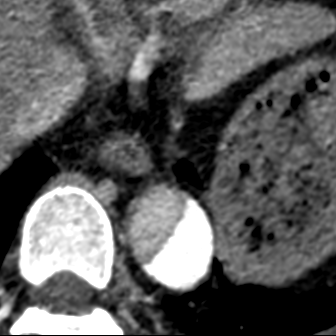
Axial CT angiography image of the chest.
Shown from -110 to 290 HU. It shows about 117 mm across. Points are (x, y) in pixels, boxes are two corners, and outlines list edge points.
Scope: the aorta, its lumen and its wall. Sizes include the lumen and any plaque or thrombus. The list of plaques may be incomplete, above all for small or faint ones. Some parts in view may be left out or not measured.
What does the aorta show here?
Descending aorta outline (156, 192) (179, 192) (191, 198) (204, 211) (212, 229) (208, 269) (185, 289) (169, 287) (149, 275) (136, 252) (132, 237) (134, 214) (138, 206): dissected, with a true and a false lumen, measuring 35 by 28 mm. True lumen: outline (165, 192) (171, 192) (181, 206) (181, 212) (175, 218) (177, 224) (164, 232) (164, 239) (157, 240) (157, 247) (138, 252) (138, 240) (150, 240) (157, 234) (147, 233) (144, 228) (141, 235) (133, 237) (134, 215) (142, 210) (145, 199) (152, 200) (153, 194), on the right anterior side. False lumen: (185, 256), along the left posterior wall, near 350 HU.